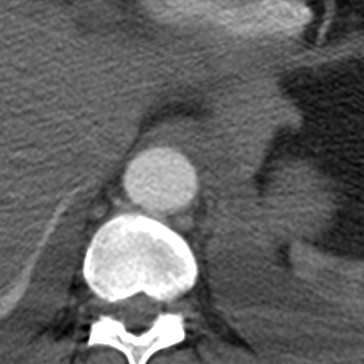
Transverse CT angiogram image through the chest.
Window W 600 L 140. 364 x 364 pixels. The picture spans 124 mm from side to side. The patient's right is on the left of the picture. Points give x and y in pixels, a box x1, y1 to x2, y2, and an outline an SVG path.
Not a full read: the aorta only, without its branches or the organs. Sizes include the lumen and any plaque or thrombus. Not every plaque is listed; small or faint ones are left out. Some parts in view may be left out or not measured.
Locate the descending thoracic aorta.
x1=125 y1=147 x2=196 y2=217.
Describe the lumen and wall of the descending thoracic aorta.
Patent lumen: near 270 HU.
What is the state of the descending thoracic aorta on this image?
No aneurysm, dissection or stenosis.
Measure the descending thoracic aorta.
Measuring 24 by 23 mm.